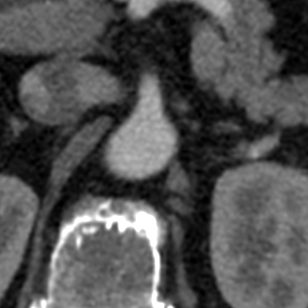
CT angiogram of the abdomen, axial slice.
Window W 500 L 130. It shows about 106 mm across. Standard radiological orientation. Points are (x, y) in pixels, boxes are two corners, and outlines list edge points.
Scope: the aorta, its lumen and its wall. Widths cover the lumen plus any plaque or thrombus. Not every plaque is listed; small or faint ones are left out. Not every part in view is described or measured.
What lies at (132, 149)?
Patent lumen of the abdominal aorta.
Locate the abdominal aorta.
(110, 112)-(173, 175).
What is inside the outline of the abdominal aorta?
Patent lumen: near 200 HU.
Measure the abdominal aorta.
Short axis about 19 mm (oblique cut).
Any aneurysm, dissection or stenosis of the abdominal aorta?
No aneurysm, dissection or stenosis.